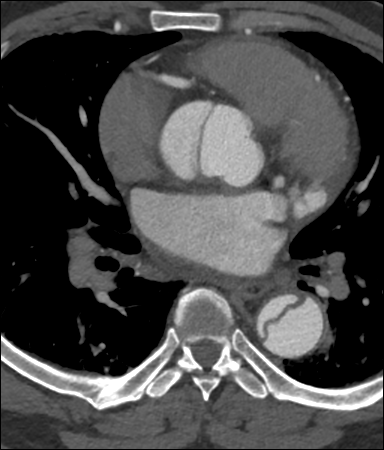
Transverse CT angiography image through the chest.
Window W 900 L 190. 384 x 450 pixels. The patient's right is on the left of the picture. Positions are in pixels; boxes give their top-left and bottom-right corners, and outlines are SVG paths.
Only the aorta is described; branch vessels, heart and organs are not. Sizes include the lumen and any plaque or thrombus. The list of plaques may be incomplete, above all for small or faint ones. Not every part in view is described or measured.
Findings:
Proximal ascending aorta outline M195 101L228 105L242 111L249 121L251 125L249 136L260 152L261 160L260 168L249 182L235 186L217 174L207 176L203 173H195L191 177H181L167 163L159 144L162 131L174 111Z: dissection. True lumen: outline M217 104L228 105L242 112L243 117L251 125L247 137L260 152V168L252 176V179L243 185L235 186L228 183L222 174L207 176L201 168V146L198 144V135L206 115Z, on the left side. False lumen: (x=180, y=138), on the right side, about 350 HU.
Descending aorta outline M285 294H293L299 299L309 297L323 306L327 318L326 341L299 356L286 357L273 353L263 344V340L258 335L257 319L261 309L271 299Z: dissection, with two lumens. True lumen: (x=274, y=307), on the right anterior side, about 390 HU. False lumen: outline M307 297L318 304L323 320L318 341L299 356L286 357L273 353L263 344L267 338L265 335L269 324L273 320L278 321L291 308L294 309L301 305Z, about 380 HU. Non-calcified plaque or thrombus: outline M324 326L327 328V338L325 342L319 344Z, on the left side, about 90 HU.
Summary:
Dissection of the proximal ascending aorta and descending aorta. Stanford type A dissection, since it involves the ascending aorta.